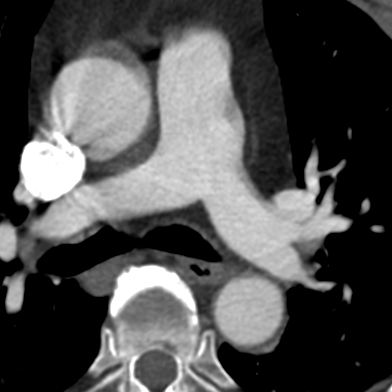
Axial CT angiography image of the chest.
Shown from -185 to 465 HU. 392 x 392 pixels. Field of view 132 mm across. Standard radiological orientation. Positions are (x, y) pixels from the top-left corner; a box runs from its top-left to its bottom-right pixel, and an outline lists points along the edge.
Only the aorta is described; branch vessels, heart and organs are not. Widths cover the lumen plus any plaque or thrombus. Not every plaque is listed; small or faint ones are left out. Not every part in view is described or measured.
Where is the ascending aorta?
(52, 59)-(148, 151).
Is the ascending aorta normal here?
Not aneurysmal, dissected or narrowed.
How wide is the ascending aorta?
Measuring 34 by 31 mm.
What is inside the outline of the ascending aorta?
Patent lumen: near 280 HU.
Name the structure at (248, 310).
Patent lumen of the descending thoracic aorta.
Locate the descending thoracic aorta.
(216, 279)-(293, 356).
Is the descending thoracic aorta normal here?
Not aneurysmal, dissected or narrowed.
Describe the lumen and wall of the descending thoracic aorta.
Patent lumen: outline (239, 279) (262, 279) (279, 292) (279, 321) (273, 331) (258, 342) (235, 342) (222, 331) (216, 319) (216, 302) (222, 290) (231, 281), near 280 HU. Non-calcified plaque or thrombus: outline (284, 305) (293, 310) (293, 319) (279, 343) (262, 356) (241, 352) (239, 345) (258, 343) (274, 331), on the left posterior side, about 20 HU.
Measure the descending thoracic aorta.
Measuring 27 by 24 mm.